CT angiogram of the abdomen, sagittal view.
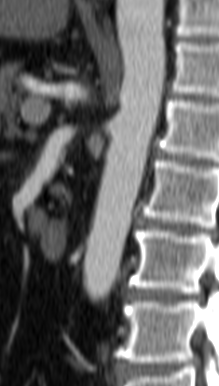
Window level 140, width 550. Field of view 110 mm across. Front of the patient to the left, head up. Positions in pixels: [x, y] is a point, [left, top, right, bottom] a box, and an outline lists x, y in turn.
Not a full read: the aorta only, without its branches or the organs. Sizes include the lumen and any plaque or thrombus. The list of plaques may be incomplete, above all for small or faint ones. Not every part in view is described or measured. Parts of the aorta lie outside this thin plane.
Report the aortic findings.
Aorta from the descending thoracic part to the abdominal part outline [118, 0, 162, 0, 164, 80, 115, 275, 103, 294, 92, 294, 87, 286, 89, 245, 86, 239, 89, 224, 94, 223, 91, 217, 95, 216, 101, 197, 107, 155, 113, 140, 110, 124, 122, 108, 121, 92, 125, 80]: not aneurysmal, dissected or narrowed, greatest width here about 22 mm.